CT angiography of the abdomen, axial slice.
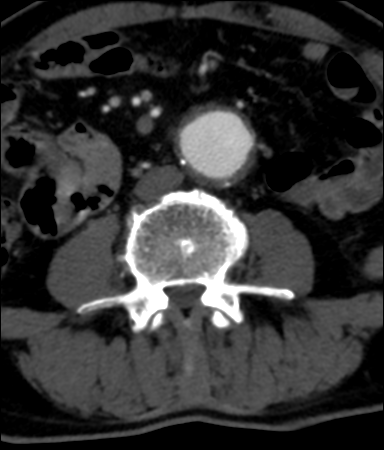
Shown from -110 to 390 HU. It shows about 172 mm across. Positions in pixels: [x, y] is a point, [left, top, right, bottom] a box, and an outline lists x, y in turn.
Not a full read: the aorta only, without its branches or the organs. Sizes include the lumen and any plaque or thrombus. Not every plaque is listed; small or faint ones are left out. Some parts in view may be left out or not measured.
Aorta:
Abdominal aorta outline [211, 101, 227, 102, 240, 108, 254, 123, 257, 131, 258, 151, 255, 163, 244, 177, 230, 185, 210, 186, 195, 182, 179, 166, 174, 152, 174, 134, 179, 121, 193, 107]: aneurysmal dilatation, measuring 39 by 38 mm. Patent lumen: outline [216, 111, 236, 116, 251, 137, 251, 146, 246, 152, 245, 159, 238, 168, 225, 176, 209, 176, 199, 171, 186, 160, 182, 151, 183, 129, 198, 117], about 250 HU. Non-calcified wall material: outline [186, 163, 206, 176, 226, 177, 224, 185, 210, 186, 195, 182, 181, 168, 181, 165], along the posterior wall; [204, 109], along the anterior wall. Calcified plaque: [183, 162], on the right posterior side.
Impression:
Aneurysm of the abdominal aorta. Calcified plaque and non-calcified plaque or thrombus.